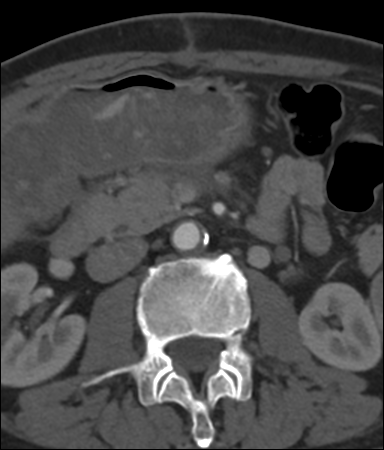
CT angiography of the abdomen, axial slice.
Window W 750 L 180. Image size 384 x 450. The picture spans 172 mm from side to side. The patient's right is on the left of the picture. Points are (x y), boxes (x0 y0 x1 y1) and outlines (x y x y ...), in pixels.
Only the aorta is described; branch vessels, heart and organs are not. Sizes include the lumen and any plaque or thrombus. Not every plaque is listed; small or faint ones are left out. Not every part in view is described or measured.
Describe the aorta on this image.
[{"segment": "abdominal aorta", "location": "(174 224 200 248)", "finding": "not aneurysmal, dissected or narrowed", "size": "measuring 12 by 11 mm", "contrast-filled lumen": "about 280 HU"}]